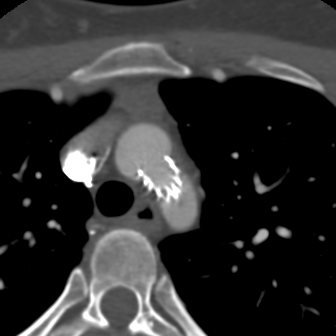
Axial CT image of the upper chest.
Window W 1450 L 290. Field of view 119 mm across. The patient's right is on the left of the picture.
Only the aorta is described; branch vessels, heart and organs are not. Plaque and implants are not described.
In view: aortic arch.
This is an arterial-phase CT angiogram. The aortic blood measures about 430 HU.